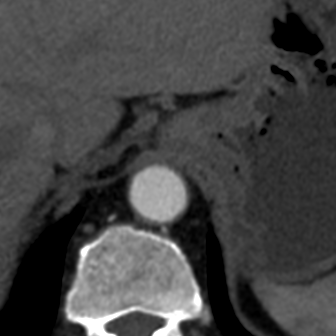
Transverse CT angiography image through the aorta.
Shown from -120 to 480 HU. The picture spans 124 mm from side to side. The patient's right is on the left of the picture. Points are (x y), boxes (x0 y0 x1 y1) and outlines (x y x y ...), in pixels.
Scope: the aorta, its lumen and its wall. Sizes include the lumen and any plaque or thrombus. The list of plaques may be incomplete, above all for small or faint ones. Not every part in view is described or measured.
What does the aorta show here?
[{"segment": "aorta", "location": "(127 162 189 226)", "finding": "single lumen, without aneurysm or stenosis", "size": "25 x 23 mm", "lumen": "near 280 HU"}]